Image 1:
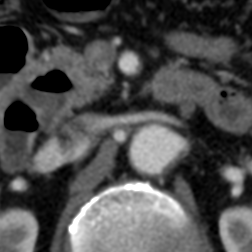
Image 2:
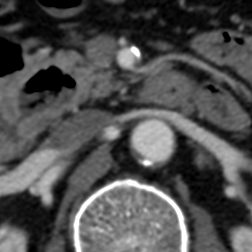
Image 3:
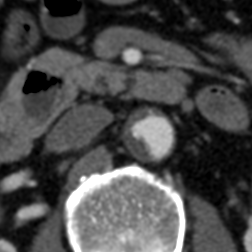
Axial CT angiography series of the aorta from top to bottom.
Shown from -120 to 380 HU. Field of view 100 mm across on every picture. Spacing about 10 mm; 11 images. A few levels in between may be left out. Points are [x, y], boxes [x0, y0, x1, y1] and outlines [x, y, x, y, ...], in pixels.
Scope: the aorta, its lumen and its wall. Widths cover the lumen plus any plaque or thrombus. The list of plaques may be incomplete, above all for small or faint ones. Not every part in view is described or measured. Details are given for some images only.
Image 3. Abdominal aorta [126, 109, 172, 159]: thickened wall, lumen only mildly narrowed, 21 x 19 mm. Contrast-filled lumen: [157, 134], taking 60% of the vessel's area. Non-calcified wall material: [138, 147], along the right posterior wall.
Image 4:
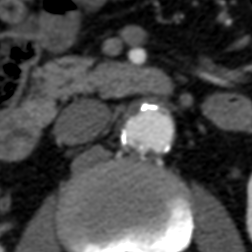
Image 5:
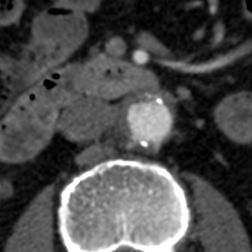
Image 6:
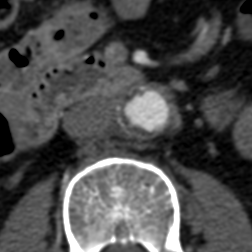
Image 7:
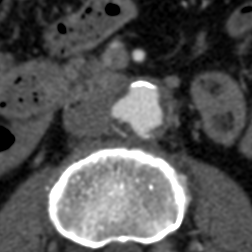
Image 7. Abdominal aorta [111, 80, 167, 139]: wall thickened by plaque or thrombus, with at most mild narrowing of the lumen, 24 x 23 mm. Contrast-filled lumen: [140, 109], 55% of the cross-section. Non-calcified wall material: [126, 127], on the right posterior side; [163, 101], on the left side. Calcified plaque: [139, 83], along the anterior wall.
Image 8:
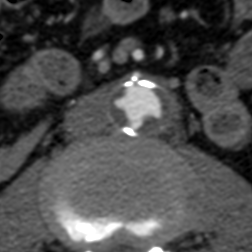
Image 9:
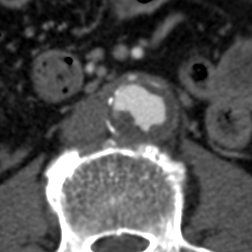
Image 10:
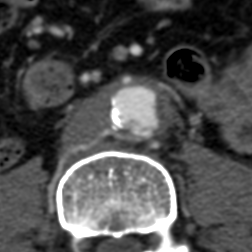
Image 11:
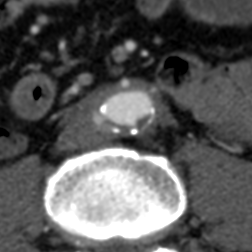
Image 10. Abdominal aorta [101, 79, 164, 140]: thickened wall, lumen only mildly narrowed, diameter about 26 mm. Contrast-filled lumen: [139, 107], 45% of the cross-section. Non-calcified wall material: [121, 133], on the right posterior side; [159, 107], on the left side. Calcified plaque: [115, 119], along the right posterior wall.
Impression:
Wall thickening (plaque or thrombus) of the abdominal aorta, seen from images 3 to 11. Calcified and non-calcified wall material.